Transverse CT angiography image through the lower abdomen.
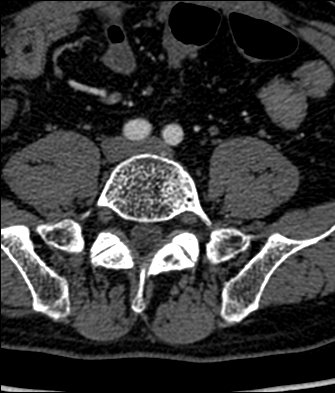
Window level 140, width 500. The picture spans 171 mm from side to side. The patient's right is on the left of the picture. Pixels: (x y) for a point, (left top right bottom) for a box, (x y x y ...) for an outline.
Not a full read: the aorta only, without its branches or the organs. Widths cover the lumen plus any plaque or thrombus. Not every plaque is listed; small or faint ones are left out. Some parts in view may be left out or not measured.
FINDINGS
Right iliac artery (144 129): no dissection or stenosis seen.
Left iliac artery outline (170 124 181 128 181 139 176 144 170 144 164 138 164 130): single lumen, without aneurysm or stenosis, about 9 mm wide, cut at a slant.
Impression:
No aneurysm, dissection or stenosis here.